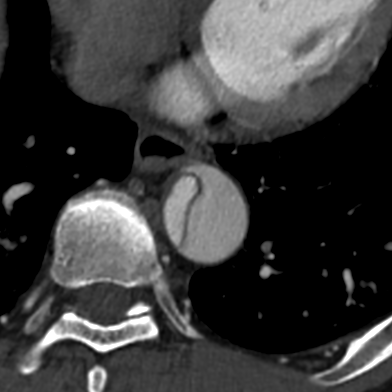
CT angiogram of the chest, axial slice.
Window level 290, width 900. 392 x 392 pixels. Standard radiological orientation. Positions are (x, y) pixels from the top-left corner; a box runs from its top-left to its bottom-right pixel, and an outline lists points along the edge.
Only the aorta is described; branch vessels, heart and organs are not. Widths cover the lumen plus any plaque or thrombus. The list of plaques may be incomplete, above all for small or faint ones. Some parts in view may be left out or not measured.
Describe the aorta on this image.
Descending thoracic aorta (162, 161)-(247, 263): dissected, with a true and a false lumen. True lumen: outline (183, 175) (193, 177) (191, 182) (195, 183) (197, 191) (189, 202) (191, 209) (184, 222) (182, 248) (178, 249) (165, 230) (162, 209) (174, 184), on the right side, about 420 HU. False lumen: (217, 223), on the left side, about 330 HU.